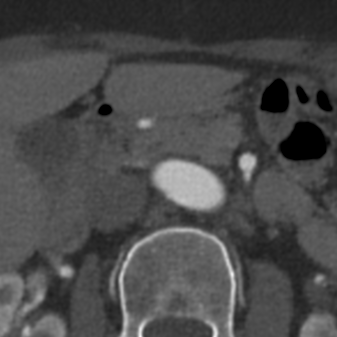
CT of the abdomen, axial slice.
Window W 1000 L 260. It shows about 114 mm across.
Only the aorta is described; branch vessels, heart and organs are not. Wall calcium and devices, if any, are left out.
The image passes through the abdominal aorta.
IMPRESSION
Contrast-enhanced, arterial phase. Attenuation in the aorta is near 470 HU. No aneurysm or dissection.